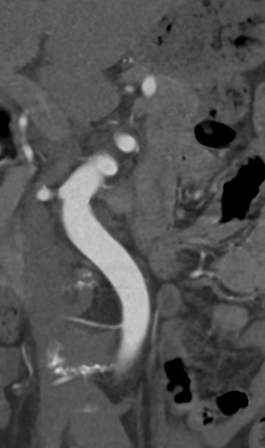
Coronal CT angiogram reformat of the abdominal aorta.
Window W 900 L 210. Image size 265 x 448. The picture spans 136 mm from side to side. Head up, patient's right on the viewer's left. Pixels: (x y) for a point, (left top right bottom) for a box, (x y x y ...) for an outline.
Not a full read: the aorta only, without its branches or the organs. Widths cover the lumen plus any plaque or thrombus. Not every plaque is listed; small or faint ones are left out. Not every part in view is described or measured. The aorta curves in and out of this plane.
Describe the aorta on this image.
Abdominal aorta outline (99 154 110 156 116 170 103 176 102 185 94 192 98 196 88 202 90 209 134 261 148 294 149 319 132 358 120 354 120 297 103 271 68 236 63 200 58 196 72 174): no aneurysm, dissection or stenosis, greatest width here about 17 mm.